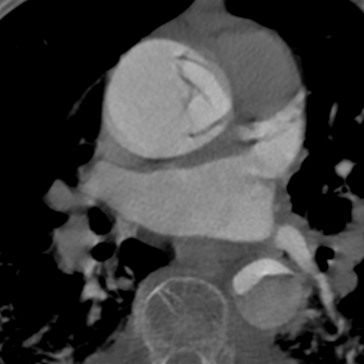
Transverse CT angiography image through the chest.
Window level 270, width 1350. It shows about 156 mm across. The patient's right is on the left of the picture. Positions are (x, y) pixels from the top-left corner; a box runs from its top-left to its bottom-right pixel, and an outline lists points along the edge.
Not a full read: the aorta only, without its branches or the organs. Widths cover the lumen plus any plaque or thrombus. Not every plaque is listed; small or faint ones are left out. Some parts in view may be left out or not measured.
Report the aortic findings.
Proximal ascending aorta: (106, 40)-(230, 154)
- finding: dissection
- size: about 52 mm across
- true lumen: outline (193, 50) (224, 74) (228, 88) (223, 92) (230, 96) (230, 110) (207, 129) (210, 130) (217, 124) (224, 126) (216, 134) (209, 134) (203, 142) (198, 142) (195, 137) (208, 130) (199, 131) (195, 128) (178, 109) (175, 98) (176, 79), along the left wall, about 470 HU
- false lumen: outline (147, 41) (172, 41) (186, 47) (174, 57) (183, 63) (175, 79) (174, 98) (177, 109) (195, 129) (180, 135) (195, 142) (181, 153) (140, 154) (130, 150) (128, 144) (118, 140) (118, 130) (109, 113) (108, 94) (115, 71) (128, 54), on the right side, about 410 HU
Descending aorta: (233, 259)-(302, 328)
- finding: dissection
- size: measuring 30 by 29 mm
- true lumen: (252, 274), on the right anterior side
- false lumen: (270, 317), along the posterior wall, near 190 HU
Stanford type A dissection, since it involves the ascending aorta.